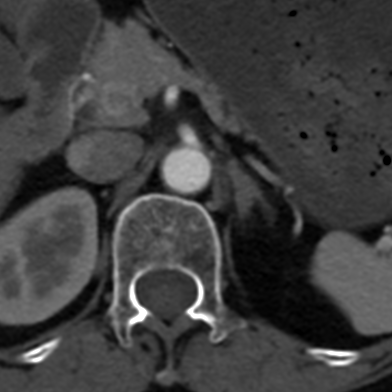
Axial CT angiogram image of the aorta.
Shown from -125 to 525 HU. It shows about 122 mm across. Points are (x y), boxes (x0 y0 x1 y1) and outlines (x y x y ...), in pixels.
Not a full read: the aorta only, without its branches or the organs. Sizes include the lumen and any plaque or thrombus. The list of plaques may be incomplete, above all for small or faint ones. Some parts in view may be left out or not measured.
Aorta:
Aorta outline (183 145 196 145 207 162 207 178 196 189 172 187 165 178 165 157): no aneurysm, dissection or stenosis, about 14 mm across. Contrast-filled lumen: near 320 HU.
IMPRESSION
No aneurysm, dissection or stenosis here.